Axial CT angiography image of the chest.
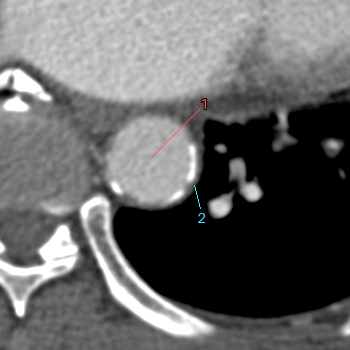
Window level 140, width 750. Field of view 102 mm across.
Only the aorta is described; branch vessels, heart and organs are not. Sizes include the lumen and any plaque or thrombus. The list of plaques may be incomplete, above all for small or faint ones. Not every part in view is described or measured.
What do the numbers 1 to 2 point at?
1. Lumen of the descending thoracic aorta.
2. Wall calcification in the descending thoracic aorta.
No aneurysm, dissection or stenosis here. Aortic wall calcification.